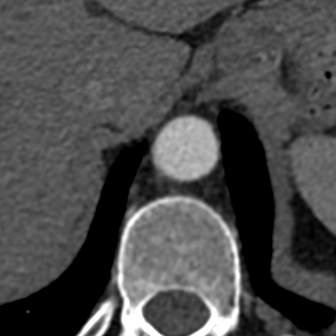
Axial CT angiography image of the aorta.
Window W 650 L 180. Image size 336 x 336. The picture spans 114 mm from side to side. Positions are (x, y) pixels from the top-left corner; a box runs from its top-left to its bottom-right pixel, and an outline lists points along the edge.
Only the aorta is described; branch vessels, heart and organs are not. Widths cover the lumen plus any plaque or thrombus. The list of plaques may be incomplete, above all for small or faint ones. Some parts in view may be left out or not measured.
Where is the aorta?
(154, 117)-(216, 179).
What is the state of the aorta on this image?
Single lumen, without aneurysm or stenosis.
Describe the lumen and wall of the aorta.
Lumen: about 300 HU.
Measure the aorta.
Measuring 22 by 21 mm.